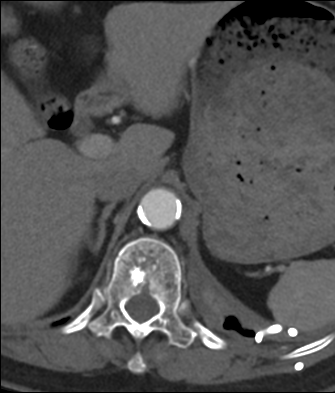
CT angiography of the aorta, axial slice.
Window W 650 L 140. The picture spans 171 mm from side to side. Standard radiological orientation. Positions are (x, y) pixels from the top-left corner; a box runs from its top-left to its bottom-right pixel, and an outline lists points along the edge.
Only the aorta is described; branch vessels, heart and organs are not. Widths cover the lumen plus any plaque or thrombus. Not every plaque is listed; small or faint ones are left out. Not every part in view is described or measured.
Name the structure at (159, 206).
Lumen of the aorta.
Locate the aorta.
(138, 189)-(180, 228).
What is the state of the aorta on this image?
No aneurysm, dissection or stenosis.
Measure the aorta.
About 21 mm across.
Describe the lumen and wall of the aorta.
Lumen: about 260 HU. Wall calcification: (144, 220), along the right posterior wall; (179, 207), on the left side.